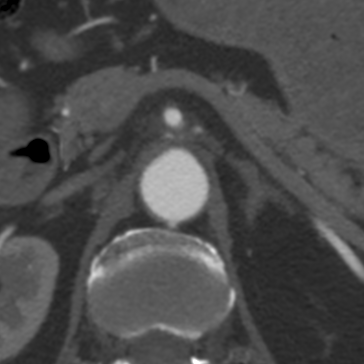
Axial CT angiography image of the aorta.
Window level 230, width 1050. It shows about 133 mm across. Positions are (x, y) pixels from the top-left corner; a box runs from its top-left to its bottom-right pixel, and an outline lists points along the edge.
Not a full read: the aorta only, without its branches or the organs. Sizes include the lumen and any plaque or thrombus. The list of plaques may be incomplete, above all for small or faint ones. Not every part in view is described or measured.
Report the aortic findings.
Aorta (142, 149)-(207, 222): not aneurysmal, dissected or narrowed, diameter about 25 mm. Patent lumen: near 460 HU.